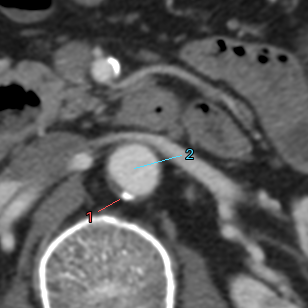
Transverse CT angiography image through the abdomen.
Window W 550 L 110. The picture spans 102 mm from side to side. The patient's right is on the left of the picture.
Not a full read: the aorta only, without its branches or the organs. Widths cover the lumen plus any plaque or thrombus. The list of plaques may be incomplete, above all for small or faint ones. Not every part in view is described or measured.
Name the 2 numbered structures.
1. Calcified plaque in the abdominal aorta.
2. Patent lumen of the abdominal aorta.
No aneurysm, dissection or stenosis here. Calcified and non-calcified wall material.